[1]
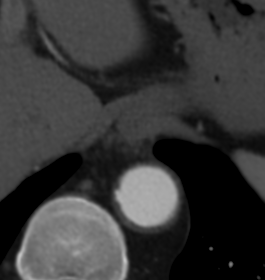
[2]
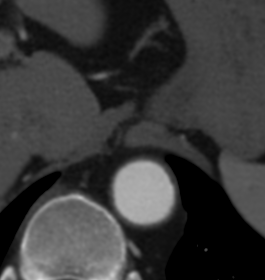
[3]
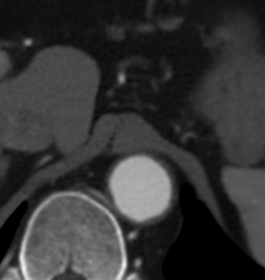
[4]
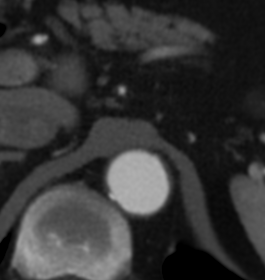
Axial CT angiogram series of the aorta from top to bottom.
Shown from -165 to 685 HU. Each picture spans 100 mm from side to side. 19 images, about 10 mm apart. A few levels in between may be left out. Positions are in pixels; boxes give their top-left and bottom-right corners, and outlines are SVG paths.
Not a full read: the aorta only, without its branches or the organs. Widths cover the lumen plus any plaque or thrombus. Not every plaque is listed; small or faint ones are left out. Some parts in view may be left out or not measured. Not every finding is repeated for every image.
Image 2. Aorta x1=113 y1=161 x2=174 y2=224: no aneurysm, dissection or stenosis, diameter about 24 mm.
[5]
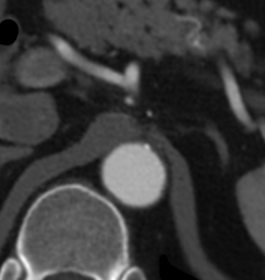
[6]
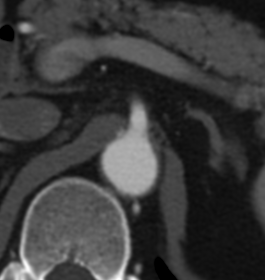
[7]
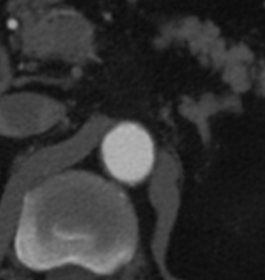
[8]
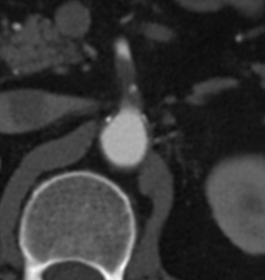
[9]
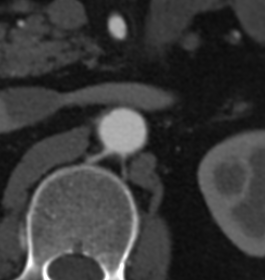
Image 7. Aorta x1=102 y1=122 x2=153 y2=182: no aneurysm, dissection or stenosis, measuring 23 by 20 mm.
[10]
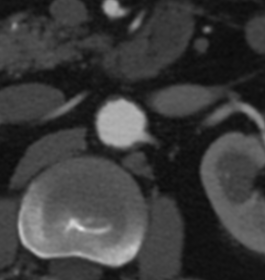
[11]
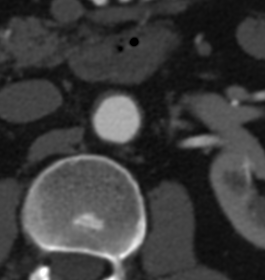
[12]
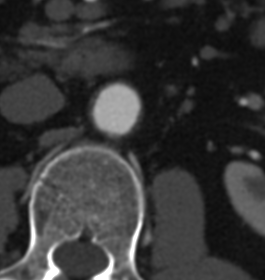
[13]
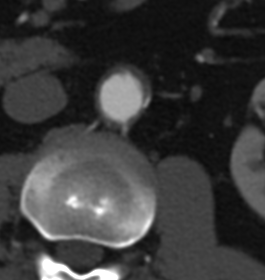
Image 10. Abdominal aorta x1=97 y1=101 x2=144 y2=146: not aneurysmal, dissected or narrowed, diameter about 18 mm.
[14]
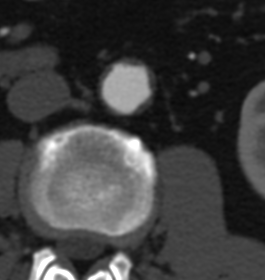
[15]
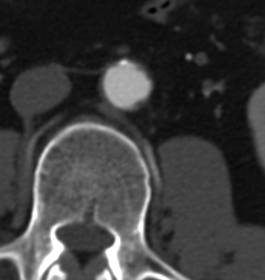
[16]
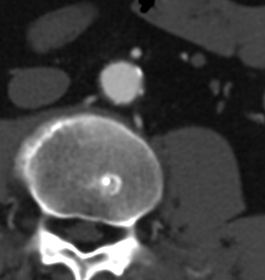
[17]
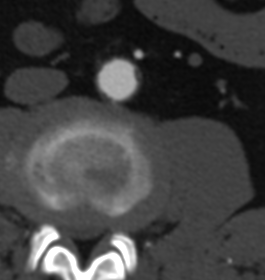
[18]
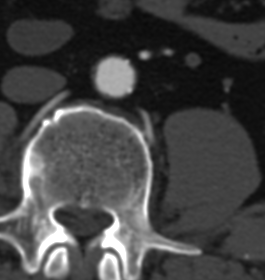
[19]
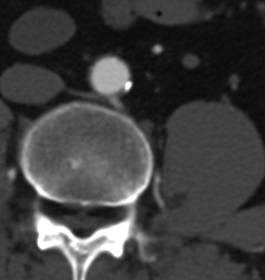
Image 19. Abdominal aorta x1=92 y1=58 x2=131 y2=93: no aneurysm, dissection or stenosis, measuring 16 by 14 mm. Wall calcification: (x=128, y=85), along the left posterior wall.
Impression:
No aneurysm, dissection or stenosis on these images. Atherosclerosis, with calcified and non-calcified wall material.